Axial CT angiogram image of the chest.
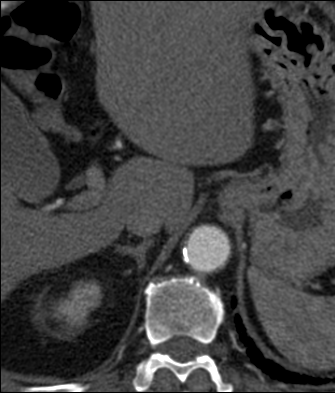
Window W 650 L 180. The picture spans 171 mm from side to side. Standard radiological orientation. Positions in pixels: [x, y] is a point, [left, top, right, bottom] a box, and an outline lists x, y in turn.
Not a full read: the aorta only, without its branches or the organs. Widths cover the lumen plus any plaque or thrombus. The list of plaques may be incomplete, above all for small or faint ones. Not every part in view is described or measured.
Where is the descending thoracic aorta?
Outline [198, 225, 211, 225, 224, 234, 228, 253, 226, 262, 220, 269, 198, 270, 183, 261, 182, 241].
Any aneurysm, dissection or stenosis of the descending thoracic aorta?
Single lumen, without aneurysm or stenosis.
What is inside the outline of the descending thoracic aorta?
Contrast-filled lumen: about 280 HU. Calcified plaque: [185, 252], along the right wall.
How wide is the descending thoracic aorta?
About 24 mm across.